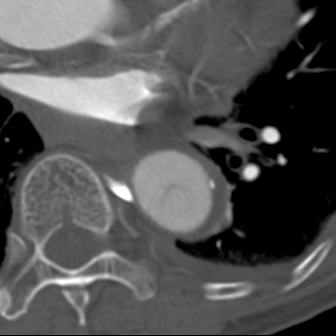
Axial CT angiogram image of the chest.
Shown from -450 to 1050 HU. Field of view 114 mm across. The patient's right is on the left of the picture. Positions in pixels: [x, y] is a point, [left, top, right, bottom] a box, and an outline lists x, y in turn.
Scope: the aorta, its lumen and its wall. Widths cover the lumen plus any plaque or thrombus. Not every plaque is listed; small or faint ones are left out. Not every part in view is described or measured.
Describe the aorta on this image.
Descending thoracic aorta outline [155, 150, 179, 150, 189, 154, 217, 180, 209, 216, 191, 232, 175, 234, 161, 228, 145, 216, 131, 198, 129, 172, 141, 156]: not aneurysmal, dissected or narrowed, about 29 mm across. Lumen: near 450 HU. Calcified plaque: [211, 184], along the left wall.